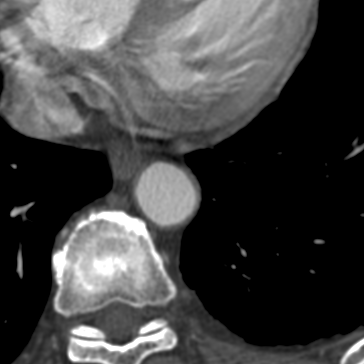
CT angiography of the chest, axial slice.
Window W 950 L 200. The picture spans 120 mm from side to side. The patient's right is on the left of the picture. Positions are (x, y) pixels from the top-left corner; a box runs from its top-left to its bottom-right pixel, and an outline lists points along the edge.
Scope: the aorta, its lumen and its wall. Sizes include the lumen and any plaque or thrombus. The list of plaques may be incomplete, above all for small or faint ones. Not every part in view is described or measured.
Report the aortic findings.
[{"segment": "descending thoracic aorta", "location": "(136, 161)-(198, 225)", "finding": "not aneurysmal, dissected or narrowed", "size": "diameter about 21 mm", "contrast-filled lumen": "about 360 HU"}]